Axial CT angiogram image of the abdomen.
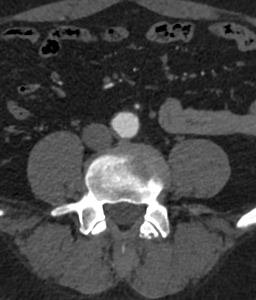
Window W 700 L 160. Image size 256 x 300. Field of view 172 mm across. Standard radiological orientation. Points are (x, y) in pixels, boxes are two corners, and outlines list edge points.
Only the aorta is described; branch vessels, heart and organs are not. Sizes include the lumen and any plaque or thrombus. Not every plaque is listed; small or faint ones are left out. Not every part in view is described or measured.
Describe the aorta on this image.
Abdominal aorta (112, 113)-(137, 137): single lumen, without aneurysm or stenosis, measuring 19 by 16 mm.